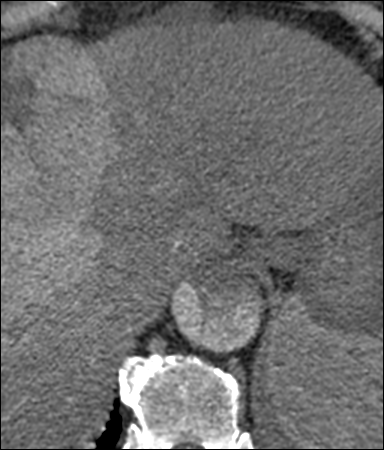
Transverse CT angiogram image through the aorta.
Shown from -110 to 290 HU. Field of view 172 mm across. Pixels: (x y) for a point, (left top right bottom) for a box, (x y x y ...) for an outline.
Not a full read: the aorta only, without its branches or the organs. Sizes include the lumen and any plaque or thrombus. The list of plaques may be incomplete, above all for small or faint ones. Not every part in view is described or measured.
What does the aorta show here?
Aorta outline (218 267 242 273 254 285 260 303 254 333 242 345 231 350 213 350 197 344 180 329 173 313 173 295 179 286 206 270): aneurysm with dissection, about 38 mm across. True lumen: outline (183 282 191 285 191 291 197 296 198 306 202 310 200 322 194 324 198 329 192 338 180 329 173 313 173 295), on the right side, about 130 HU. False lumen: outline (243 303 248 303 247 308 253 314 257 313 258 322 254 333 242 345 231 350 213 350 195 342 197 333 204 332 207 319 231 321 234 309 237 305 243 309), on the left posterior side; (218 302). Non-calcified wall material: outline (218 267 242 273 254 285 258 300 252 300 250 294 242 291 236 297 240 303 235 307 232 300 227 300 228 307 223 308 221 317 213 309 204 317 191 282 200 273), along the anterior wall.